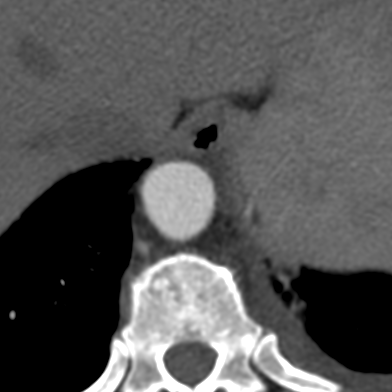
CT angiography of the aorta, axial slice.
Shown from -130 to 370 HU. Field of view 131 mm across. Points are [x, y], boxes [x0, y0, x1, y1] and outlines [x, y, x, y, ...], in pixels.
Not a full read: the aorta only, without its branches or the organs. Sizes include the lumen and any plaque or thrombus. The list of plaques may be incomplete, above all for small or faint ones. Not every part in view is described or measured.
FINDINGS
Aorta [144, 164, 213, 237]: single lumen, without aneurysm or stenosis, about 24 mm across. Patent lumen: near 230 HU.
IMPRESSION
No aneurysm, dissection or stenosis here.